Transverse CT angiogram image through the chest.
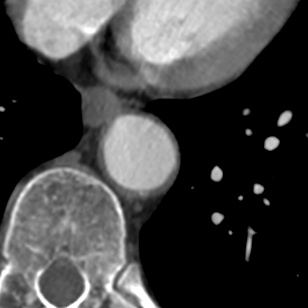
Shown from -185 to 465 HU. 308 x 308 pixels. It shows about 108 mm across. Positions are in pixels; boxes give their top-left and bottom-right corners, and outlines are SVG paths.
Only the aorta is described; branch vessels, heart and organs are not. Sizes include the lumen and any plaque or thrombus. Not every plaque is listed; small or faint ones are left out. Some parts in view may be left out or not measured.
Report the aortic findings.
Descending aorta: outline M124 115L141 117L156 125L174 150L172 168L160 183L147 191L125 187L110 173L106 164V137L114 123Z
- finding: no aneurysm, dissection or stenosis
- size: about 25 mm across